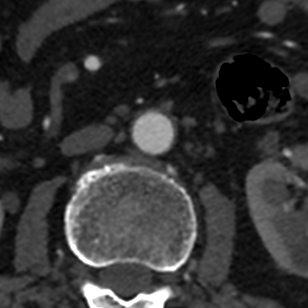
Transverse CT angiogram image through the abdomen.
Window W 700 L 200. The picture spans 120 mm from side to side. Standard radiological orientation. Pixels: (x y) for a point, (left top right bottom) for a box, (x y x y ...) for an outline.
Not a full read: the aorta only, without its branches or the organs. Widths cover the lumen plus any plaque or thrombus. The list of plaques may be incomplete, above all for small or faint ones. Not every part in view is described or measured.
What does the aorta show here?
Abdominal aorta: outline (146 114 160 114 171 125 171 140 162 151 147 151 134 140 134 126)
- finding: single lumen, without aneurysm or stenosis
- size: 16 x 15 mm
- contrast-filled lumen: near 300 HU